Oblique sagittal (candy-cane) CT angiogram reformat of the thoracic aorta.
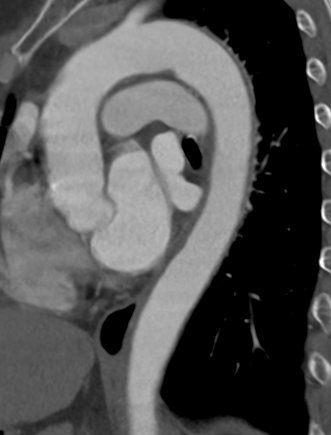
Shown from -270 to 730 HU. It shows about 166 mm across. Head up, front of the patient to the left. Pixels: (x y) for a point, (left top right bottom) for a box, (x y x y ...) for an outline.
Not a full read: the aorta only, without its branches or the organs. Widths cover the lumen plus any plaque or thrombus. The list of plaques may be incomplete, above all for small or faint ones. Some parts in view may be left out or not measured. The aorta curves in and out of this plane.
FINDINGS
Aorta from the ascending part to the descending thoracic part (41 17 250 434): not aneurysmal, dissected or narrowed, cut off-center by this plane.
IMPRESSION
No aneurysm, dissection or stenosis here.